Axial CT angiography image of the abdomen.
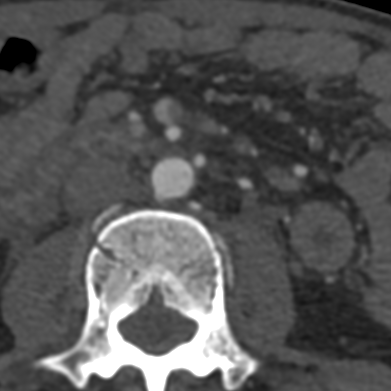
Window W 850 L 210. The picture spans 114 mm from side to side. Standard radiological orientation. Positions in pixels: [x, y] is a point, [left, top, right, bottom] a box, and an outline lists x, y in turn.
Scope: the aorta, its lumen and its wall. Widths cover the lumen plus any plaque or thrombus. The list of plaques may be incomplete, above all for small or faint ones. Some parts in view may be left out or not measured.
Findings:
Abdominal aorta [152, 158, 193, 196]: unremarkable, 13 x 11 mm.
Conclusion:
Normal aorta here.